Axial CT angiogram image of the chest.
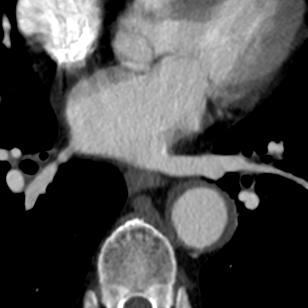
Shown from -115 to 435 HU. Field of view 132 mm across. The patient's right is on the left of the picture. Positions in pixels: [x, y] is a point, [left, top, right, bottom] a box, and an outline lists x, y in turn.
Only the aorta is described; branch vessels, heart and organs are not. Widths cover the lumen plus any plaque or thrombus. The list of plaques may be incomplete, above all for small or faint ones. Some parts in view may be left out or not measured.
Findings:
Descending thoracic aorta [167, 184, 235, 248]: not aneurysmal, dissected or narrowed, about 29 mm across. Lumen: [199, 216]. Non-calcified wall material: [174, 199], on the right side; [230, 223], along the left wall.
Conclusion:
No aneurysm, dissection or stenosis here. Atherosclerosis, with non-calcified plaque or thrombus.